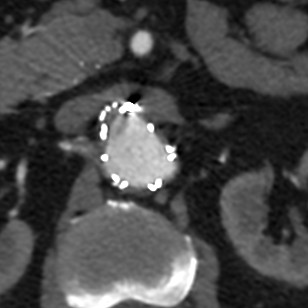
Axial CT angiogram image of the abdomen.
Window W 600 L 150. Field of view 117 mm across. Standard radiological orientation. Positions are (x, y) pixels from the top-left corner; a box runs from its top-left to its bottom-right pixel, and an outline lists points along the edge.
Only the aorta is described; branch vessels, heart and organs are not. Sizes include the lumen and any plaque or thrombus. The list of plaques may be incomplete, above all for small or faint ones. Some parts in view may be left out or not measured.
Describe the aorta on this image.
[{"segment": "abdominal aorta", "location": "(97, 98)-(170, 186)", "finding": "single lumen, without aneurysm or stenosis", "size": "short axis about 25 mm (oblique cut)", "lumen": "(135, 154), along the left posterior wall", "non-calcified plaque or thrombus": "(102, 144), on the right side"}]